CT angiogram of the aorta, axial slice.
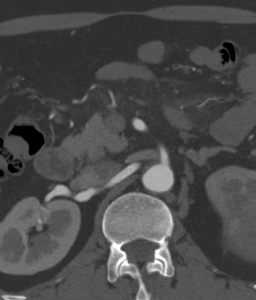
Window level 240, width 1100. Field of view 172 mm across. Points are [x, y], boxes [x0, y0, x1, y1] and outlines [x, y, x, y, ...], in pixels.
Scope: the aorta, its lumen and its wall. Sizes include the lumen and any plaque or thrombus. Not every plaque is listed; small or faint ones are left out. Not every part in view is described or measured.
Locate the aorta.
Outline [158, 164, 167, 165, 172, 173, 172, 184, 164, 191, 151, 190, 143, 182, 143, 175, 151, 167].
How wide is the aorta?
Diameter about 20 mm.
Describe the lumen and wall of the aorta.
Contrast-filled lumen: near 440 HU.
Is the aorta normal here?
Not aneurysmal, dissected or narrowed.